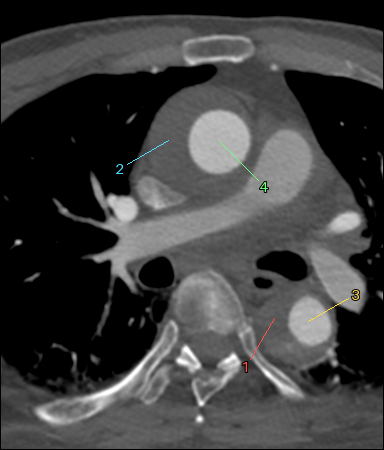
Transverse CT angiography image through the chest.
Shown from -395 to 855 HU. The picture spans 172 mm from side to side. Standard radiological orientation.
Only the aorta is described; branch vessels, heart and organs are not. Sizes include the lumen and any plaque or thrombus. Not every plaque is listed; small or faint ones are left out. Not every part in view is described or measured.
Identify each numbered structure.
1. Wall thickening in the descending aorta.
2. Wall thickening in the ascending aorta.
3. Lumen of the descending aorta.
4. Lumen of the ascending aorta.
Non-enhancing wall thickening of the ascending aorta and descending aorta.